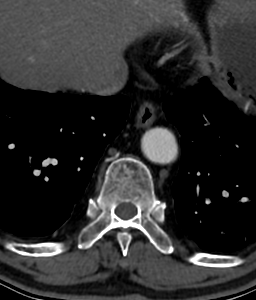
Axial CT angiography image of the chest.
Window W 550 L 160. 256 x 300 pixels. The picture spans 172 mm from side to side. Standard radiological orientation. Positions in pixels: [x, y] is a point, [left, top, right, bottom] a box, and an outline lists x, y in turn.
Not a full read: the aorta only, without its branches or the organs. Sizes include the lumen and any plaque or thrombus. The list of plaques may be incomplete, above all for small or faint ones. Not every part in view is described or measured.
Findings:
Descending thoracic aorta outline [155, 128, 166, 129, 174, 138, 176, 153, 168, 162, 151, 160, 142, 148, 143, 136, 149, 130]: no aneurysm, dissection or stenosis, about 24 mm across. Lumen: about 250 HU.
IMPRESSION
No aneurysm, dissection or stenosis here.